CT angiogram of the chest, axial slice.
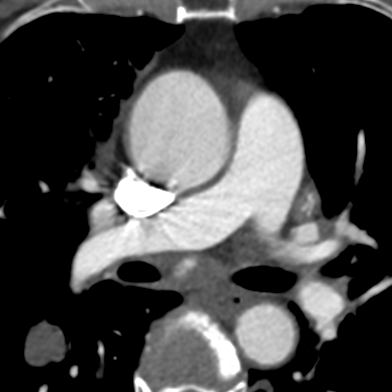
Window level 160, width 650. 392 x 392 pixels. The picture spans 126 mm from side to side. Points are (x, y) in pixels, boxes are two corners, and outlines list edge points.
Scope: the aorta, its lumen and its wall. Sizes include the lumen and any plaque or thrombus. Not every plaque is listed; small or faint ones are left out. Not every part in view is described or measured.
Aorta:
Ascending aorta (131, 72)-(226, 190): not aneurysmal, dissected or narrowed, about 34 mm across.
Descending thoracic aorta (238, 306)-(291, 363): single lumen, without aneurysm or stenosis, diameter about 18 mm. Contrast-filled lumen: about 340 HU.
Summary:
No aneurysm, dissection or stenosis here.